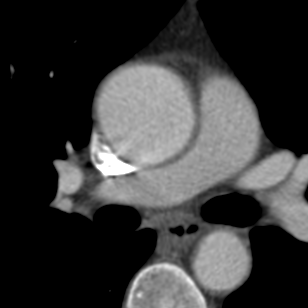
Axial CT angiography image of the chest.
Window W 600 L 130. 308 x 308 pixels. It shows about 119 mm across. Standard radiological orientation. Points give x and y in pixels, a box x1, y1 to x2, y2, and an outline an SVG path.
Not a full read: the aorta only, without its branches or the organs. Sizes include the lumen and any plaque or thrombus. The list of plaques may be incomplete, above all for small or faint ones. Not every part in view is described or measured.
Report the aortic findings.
Ascending aorta x1=101 y1=65 x2=193 y2=164: slightly wide (borderline), with no dissection or stenosis, measuring 39 by 36 mm.
Descending aorta x1=194 y1=231 x2=247 y2=289: not aneurysmal, dissected or narrowed, measuring 23 by 20 mm.